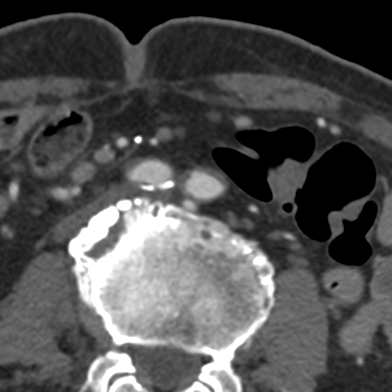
CT angiography of the lower abdomen, axial slice.
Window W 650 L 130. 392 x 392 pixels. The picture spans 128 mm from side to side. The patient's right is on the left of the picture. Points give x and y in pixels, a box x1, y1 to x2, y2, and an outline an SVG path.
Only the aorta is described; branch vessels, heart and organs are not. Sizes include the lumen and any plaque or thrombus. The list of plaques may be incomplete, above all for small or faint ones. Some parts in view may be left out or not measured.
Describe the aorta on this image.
Left iliac artery (x=202, y=186): no dissection or stenosis seen.